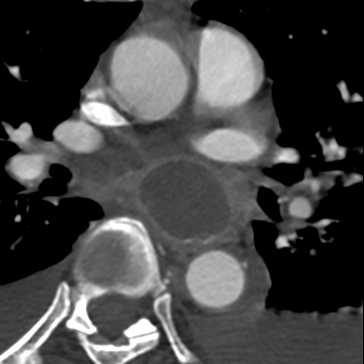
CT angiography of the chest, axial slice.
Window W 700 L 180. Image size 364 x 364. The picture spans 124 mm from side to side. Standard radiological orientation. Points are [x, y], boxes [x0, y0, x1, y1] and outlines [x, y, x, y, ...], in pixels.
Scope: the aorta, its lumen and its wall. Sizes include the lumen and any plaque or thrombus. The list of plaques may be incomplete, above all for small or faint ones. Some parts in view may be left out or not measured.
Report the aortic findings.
[{"segment": "ascending aorta", "location": "[111, 38, 187, 119]", "finding": "single lumen, without aneurysm or stenosis", "size": "29 x 25 mm", "patent lumen": "about 290 HU"},
{"segment": "descending aorta", "location": "[188, 251, 243, 307]", "finding": "single lumen, without aneurysm or stenosis", "size": "diameter about 19 mm", "patent lumen": "about 310 HU"}]